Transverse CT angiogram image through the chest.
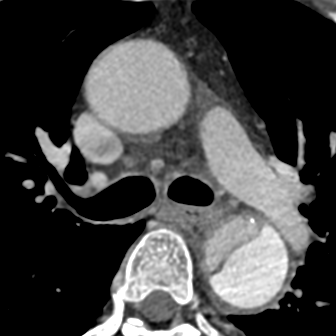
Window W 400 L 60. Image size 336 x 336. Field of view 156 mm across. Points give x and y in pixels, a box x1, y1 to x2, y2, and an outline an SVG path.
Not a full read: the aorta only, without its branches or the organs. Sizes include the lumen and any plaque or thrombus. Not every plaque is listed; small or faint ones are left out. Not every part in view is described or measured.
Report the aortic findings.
Ascending aorta: outline M129 42H152L164 46L178 62L187 84V100L181 113L166 125L146 132H131L106 123L94 111L88 100L87 83L90 71L115 46Z
- finding: wider than usual
- size: about 44 mm across
Descending aorta: outline M234 218H252L259 224L270 225L281 237L287 252V271L281 288L268 301L256 307L240 308L231 305L221 298L210 284L211 273L207 266L205 245L223 224Z
- finding: dissection, with two lumens
- size: diameter about 40 mm
- true lumen: (x=230, y=235), along the right anterior wall
- false lumen: outline M269 227L279 234L287 252V271L283 272L285 276L281 288L268 301L256 307L240 308L231 305L214 291L210 280L223 269L229 254L246 240L251 241L252 237Z, on the left posterior side, near 200 HU
The ascending aorta is spared here and on the rest of the scan: Stanford type B.